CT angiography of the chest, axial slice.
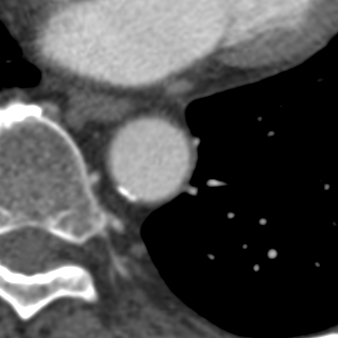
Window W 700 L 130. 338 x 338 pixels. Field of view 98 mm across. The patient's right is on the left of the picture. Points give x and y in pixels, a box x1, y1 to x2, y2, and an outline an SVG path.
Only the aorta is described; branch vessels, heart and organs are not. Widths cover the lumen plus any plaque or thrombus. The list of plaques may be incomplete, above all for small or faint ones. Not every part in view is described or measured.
Findings:
Descending thoracic aorta x1=113 y1=122 x2=185 y2=201: no aneurysm, dissection or stenosis, diameter about 23 mm. Calcified plaque: (x=124, y=191), on the right posterior side.
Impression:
No aneurysm, dissection or stenosis here. Atherosclerosis, with calcified plaque.